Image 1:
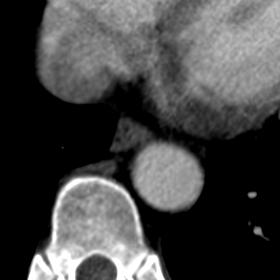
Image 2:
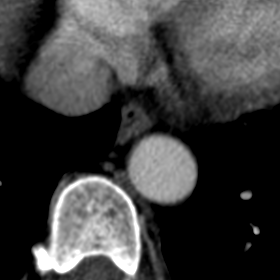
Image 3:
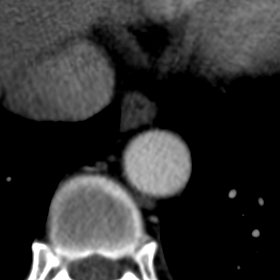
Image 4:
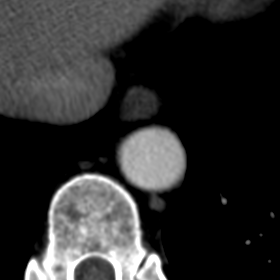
CT angiogram of the aorta, axial stack going downward.
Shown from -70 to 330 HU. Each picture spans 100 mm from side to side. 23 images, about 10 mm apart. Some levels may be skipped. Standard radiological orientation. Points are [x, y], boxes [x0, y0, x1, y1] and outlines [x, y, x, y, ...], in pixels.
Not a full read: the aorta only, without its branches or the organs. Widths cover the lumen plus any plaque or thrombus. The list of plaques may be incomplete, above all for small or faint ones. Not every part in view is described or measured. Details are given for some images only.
Image 1. Descending aorta [134, 145, 201, 207]: single lumen, without aneurysm or stenosis, measuring 25 by 22 mm.
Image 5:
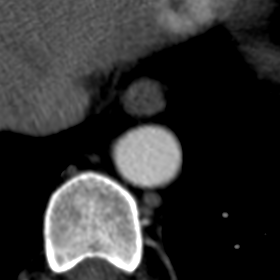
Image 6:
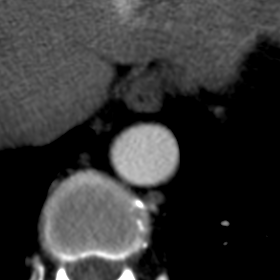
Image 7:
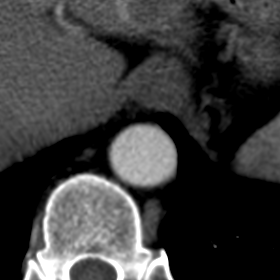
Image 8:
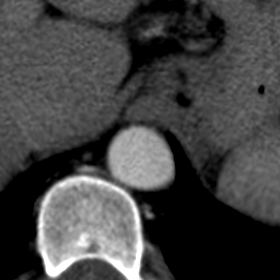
Image 5. Descending aorta [116, 128, 178, 185]: not aneurysmal, dissected or narrowed, 23 x 21 mm.
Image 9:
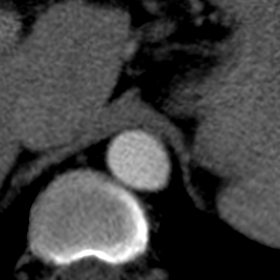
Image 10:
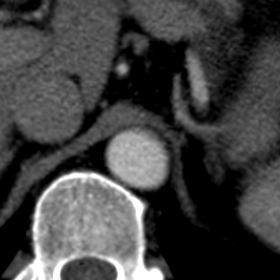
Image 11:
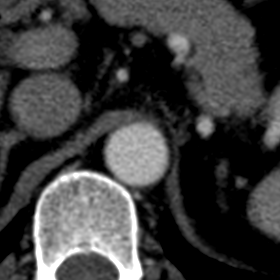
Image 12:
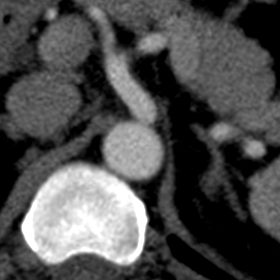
Image 11. Aorta [106, 124, 165, 185]: not aneurysmal, dissected or narrowed, about 22 mm across.
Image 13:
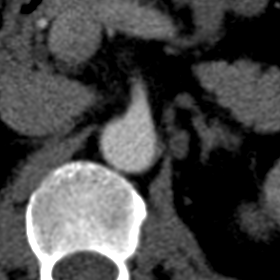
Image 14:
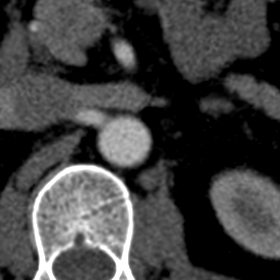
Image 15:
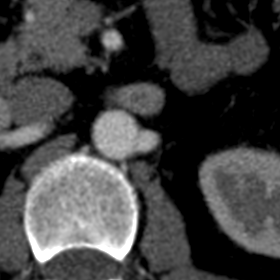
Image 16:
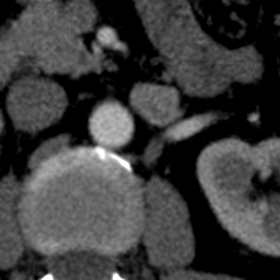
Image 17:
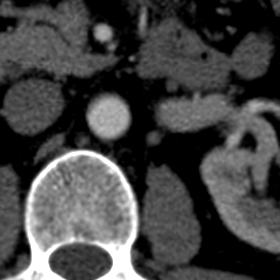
Image 16. Abdominal aorta [89, 103, 131, 147]: not aneurysmal, dissected or narrowed, about 16 mm across.
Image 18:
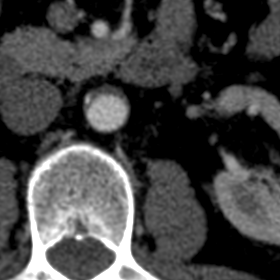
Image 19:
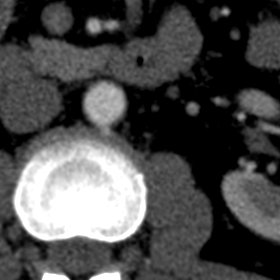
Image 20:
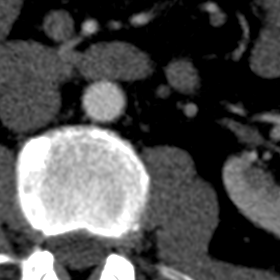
Image 19. Abdominal aorta [86, 83, 124, 125]: not aneurysmal, dissected or narrowed, 15 x 14 mm.
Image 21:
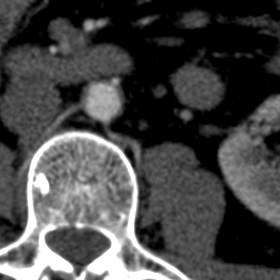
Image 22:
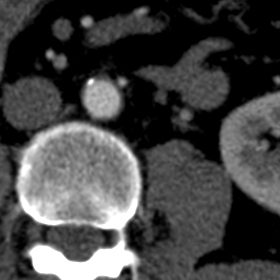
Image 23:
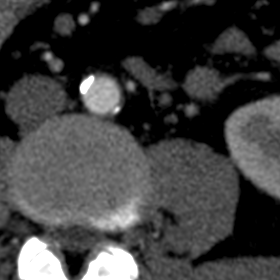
Image 23. Abdominal aorta [80, 72, 126, 117]: no aneurysm, dissection or stenosis, diameter about 17 mm. Contrast-filled lumen: [102, 97]. Non-calcified plaque or thrombus: [122, 94], on the left side. Wall calcification: [85, 85], along the right anterior wall.
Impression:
No aneurysm, dissection or stenosis on these images. Atherosclerosis, with calcified plaque and non-calcified plaque or thrombus.